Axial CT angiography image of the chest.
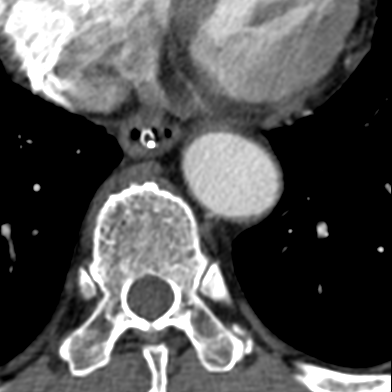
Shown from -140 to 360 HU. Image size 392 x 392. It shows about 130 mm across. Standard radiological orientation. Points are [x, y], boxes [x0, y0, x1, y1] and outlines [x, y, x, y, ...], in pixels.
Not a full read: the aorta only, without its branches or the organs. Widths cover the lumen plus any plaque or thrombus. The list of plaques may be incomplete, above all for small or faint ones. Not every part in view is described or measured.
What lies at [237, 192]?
Lumen of the descending thoracic aorta.
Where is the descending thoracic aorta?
Outline [209, 133, 240, 137, 256, 145, 272, 163, 276, 190, 272, 202, 259, 213, 216, 213, 195, 194, 184, 171, 184, 160, 191, 145].
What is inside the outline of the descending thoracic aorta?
Lumen: near 250 HU.
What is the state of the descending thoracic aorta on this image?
Not aneurysmal, dissected or narrowed.
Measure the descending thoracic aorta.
Short axis about 26 mm (oblique cut).